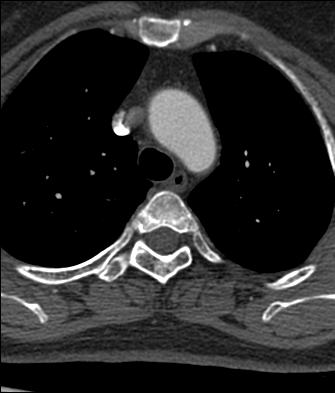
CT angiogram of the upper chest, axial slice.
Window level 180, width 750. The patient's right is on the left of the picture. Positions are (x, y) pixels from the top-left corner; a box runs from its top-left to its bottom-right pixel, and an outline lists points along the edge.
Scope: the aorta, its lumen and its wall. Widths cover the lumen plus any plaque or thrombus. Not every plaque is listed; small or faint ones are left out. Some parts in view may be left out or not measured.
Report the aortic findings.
Aortic arch outline (168, 89) (179, 90) (192, 97) (209, 122) (215, 152) (214, 159) (207, 168) (200, 171) (193, 171) (187, 168) (185, 163) (153, 134) (149, 123) (148, 110) (152, 98) (158, 92): aneurysmal dilatation.